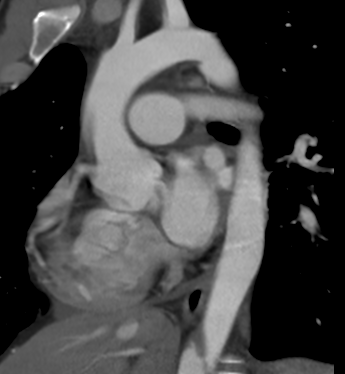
CT angiography, oblique sagittal view along the aortic arch.
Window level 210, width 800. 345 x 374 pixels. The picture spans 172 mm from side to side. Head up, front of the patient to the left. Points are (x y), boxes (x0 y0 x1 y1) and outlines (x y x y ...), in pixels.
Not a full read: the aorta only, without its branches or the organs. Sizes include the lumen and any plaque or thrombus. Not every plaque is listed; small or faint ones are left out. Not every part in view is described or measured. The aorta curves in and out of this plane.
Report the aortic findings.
Aorta from the ascending part to the arch: outline (165 23 188 23 209 33 235 76 217 84 200 60 186 58 133 89 122 125 161 175 113 204 94 183 99 162 93 126 85 124 87 97 104 53 131 33 141 41)
- finding: no aneurysm, dissection or stenosis
- size: only partly in this plane
Descending aorta: outline (244 141 250 141 250 144 256 148 259 181 261 189 265 191 263 236 259 247 261 249 260 258 241 301 207 314 208 301 226 242 228 213 234 196 240 151)
- finding: not aneurysmal, dissected or narrowed
- size: up to about 18 mm wide on this picture
Aorta: outline (238 303 227 336 210 370 206 373 179 373 184 351 192 347 190 345 195 342 197 331 205 329 205 317 208 313 214 313)
- finding: dissected, with a true and a false lumen
- size: greatest width here about 14 mm
- true lumen: outline (232 305 238 307 224 343 214 360 214 365 209 369 205 359 204 340 214 337 205 328 205 317 208 313 220 311)
- false lumen: outline (205 329 212 337 203 340 203 353 196 355 202 360 204 373 179 373 184 352 192 347 190 345 195 342 197 332), near 300 HU
The ascending aorta is spared: Stanford type B.